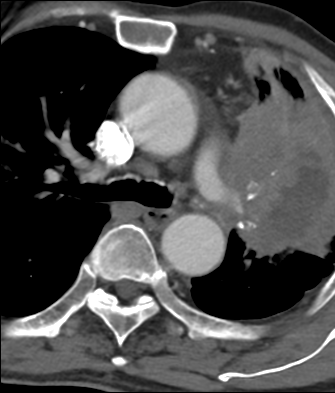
Transverse CT angiography image through the chest.
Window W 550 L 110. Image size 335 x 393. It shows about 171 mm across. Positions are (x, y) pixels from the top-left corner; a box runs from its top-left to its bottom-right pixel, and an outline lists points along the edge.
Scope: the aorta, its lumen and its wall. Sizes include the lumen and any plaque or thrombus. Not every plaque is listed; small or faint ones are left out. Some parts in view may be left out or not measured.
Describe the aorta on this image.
[{"segment": "ascending aorta", "location": "(122, 75)-(194, 154)", "finding": "borderline in width, below aneurysm size; no dissection or stenosis", "size": "short axis about 35 mm (oblique cut)"},
{"segment": "descending aorta", "location": "(162, 215)-(223, 274)", "finding": "mild dilatation", "size": "measuring 32 by 31 mm", "patent lumen": "near 210 HU"}]